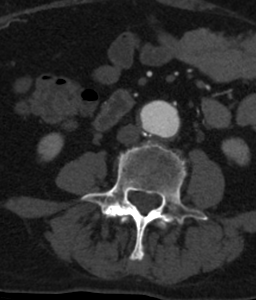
Transverse CT angiogram image through the abdomen.
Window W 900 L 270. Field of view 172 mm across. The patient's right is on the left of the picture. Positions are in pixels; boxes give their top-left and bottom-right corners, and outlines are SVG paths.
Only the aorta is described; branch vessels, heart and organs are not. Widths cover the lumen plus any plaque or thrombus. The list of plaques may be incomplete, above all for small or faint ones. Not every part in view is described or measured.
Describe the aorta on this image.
Abdominal aorta outline M153 101H164L177 111L179 128L177 132L167 140H154L150 138L142 132L138 124V114L140 110L146 104Z: aneurysm, measuring 29 by 27 mm. Non-calcified wall material: (x=156, y=138), on the posterior side.